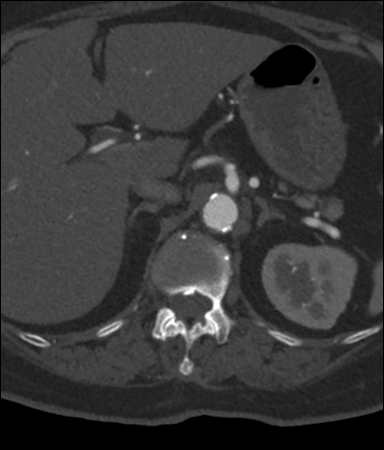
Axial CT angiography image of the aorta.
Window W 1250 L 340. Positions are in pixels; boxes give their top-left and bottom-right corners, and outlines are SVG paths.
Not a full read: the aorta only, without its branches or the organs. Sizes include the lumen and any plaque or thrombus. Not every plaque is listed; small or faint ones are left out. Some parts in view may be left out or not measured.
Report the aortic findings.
Aorta x1=204 y1=192 x2=236 y2=231: no aneurysm, dissection or stenosis. Patent lumen: about 520 HU. Wall calcification: (x=213, y=196), on the anterior side; (x=224, y=229), on the left posterior side.